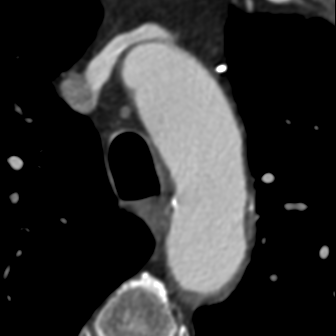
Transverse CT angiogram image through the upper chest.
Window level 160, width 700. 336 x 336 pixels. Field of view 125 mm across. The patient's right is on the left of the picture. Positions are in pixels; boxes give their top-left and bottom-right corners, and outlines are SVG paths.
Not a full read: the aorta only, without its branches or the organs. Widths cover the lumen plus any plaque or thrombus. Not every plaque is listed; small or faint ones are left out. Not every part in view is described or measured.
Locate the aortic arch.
Outline M148 42L167 44L191 57L214 80L243 134L241 172L250 204V212L241 219L245 248L236 270L217 290L184 288L169 264L167 239L174 212L170 194L176 181L142 119L135 92L124 79L127 55Z.
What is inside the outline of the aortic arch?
Contrast-filled lumen: near 310 HU.
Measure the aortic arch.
Cut lengthwise, about 30 mm wide.
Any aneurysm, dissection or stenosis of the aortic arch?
Single lumen, without aneurysm or stenosis.